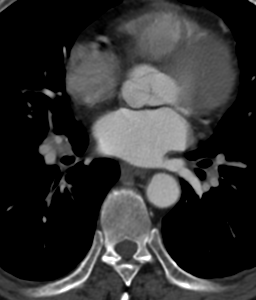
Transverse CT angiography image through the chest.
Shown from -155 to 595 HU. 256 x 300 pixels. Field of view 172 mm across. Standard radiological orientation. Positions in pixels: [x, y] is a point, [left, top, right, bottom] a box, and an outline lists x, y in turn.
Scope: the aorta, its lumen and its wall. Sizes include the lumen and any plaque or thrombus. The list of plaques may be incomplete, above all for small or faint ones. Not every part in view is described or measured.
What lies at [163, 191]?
Patent lumen of the descending aorta.
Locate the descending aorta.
[147, 174, 178, 206].
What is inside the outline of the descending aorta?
Patent lumen: about 330 HU.
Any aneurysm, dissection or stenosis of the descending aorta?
No aneurysm, dissection or stenosis.
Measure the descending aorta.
About 22 mm across.